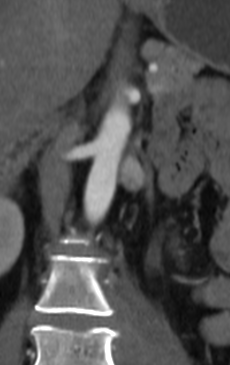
CT angiogram of the abdomen, coronal view.
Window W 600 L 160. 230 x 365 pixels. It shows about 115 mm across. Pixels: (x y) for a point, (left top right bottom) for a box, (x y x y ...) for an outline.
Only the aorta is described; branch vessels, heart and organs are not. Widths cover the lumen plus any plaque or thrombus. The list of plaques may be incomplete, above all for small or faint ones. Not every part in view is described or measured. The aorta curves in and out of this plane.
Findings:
Abdominal aorta outline (113 107 125 108 129 130 120 151 109 204 98 219 89 219 85 198 94 156 87 154 86 145 99 136 106 115): unremarkable, cut off-center by this plane.
Impression:
Normal aorta here.